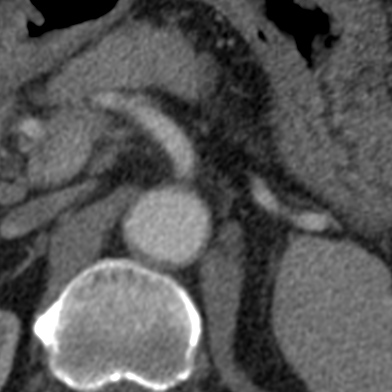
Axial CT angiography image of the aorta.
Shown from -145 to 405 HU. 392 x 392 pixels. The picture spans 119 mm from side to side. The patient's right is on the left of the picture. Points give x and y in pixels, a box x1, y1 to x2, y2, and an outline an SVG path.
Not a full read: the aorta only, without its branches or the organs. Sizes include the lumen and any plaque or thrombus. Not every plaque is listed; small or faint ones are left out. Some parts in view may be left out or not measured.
FINDINGS
Aorta x1=128 y1=192 x2=204 y2=261: single lumen, without aneurysm or stenosis, diameter about 22 mm.
Summary:
No aneurysm, dissection or stenosis here.